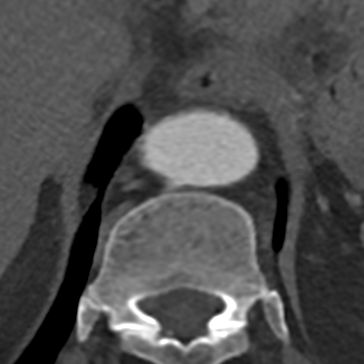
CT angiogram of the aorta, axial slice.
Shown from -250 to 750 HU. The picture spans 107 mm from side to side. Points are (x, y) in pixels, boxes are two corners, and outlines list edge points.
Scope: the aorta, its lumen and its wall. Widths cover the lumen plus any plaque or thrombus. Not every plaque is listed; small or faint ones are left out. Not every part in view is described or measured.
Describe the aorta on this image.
[{"segment": "aorta", "location": "(144, 112)-(256, 186)", "finding": "single lumen, without aneurysm or stenosis", "size": "short axis about 22 mm (oblique cut)", "patent lumen": "about 400 HU"}]